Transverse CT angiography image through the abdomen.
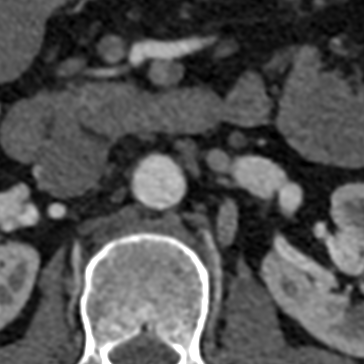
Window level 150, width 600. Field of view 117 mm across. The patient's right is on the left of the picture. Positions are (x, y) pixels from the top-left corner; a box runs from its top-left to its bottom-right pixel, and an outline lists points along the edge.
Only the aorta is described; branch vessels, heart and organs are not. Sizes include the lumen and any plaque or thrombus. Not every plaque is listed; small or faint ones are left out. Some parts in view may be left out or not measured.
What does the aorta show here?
[{"segment": "abdominal aorta", "location": "outline (151, 157) (166, 157) (183, 180) (181, 195) (168, 206) (149, 206) (134, 191) (134, 174)", "finding": "not aneurysmal, dissected or narrowed", "size": "about 16 mm across", "contrast-filled lumen": "about 260 HU"}]